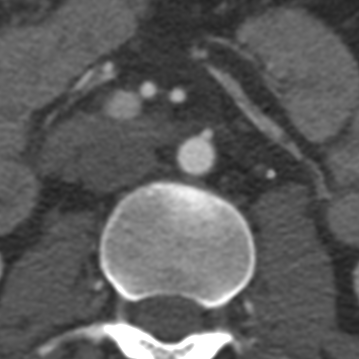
Axial CT angiogram image of the abdomen.
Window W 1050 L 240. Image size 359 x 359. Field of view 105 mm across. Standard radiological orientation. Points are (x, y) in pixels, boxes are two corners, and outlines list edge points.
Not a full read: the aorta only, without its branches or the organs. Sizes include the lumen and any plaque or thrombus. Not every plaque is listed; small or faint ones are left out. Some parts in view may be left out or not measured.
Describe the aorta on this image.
Abdominal aorta (178, 136)-(211, 174): unremarkable, measuring 12 by 10 mm.